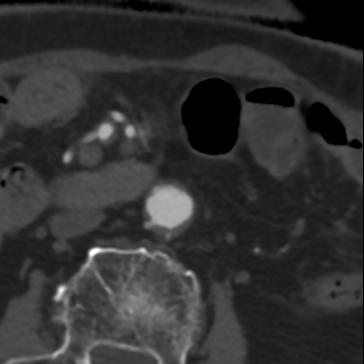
Axial CT angiography image of the abdomen.
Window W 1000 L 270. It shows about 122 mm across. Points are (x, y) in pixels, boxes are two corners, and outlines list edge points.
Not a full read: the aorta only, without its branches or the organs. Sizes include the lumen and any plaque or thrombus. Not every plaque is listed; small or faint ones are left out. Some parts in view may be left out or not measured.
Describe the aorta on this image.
Abdominal aorta: (145, 182)-(194, 235)
- finding: no aneurysm, dissection or stenosis
- size: about 18 mm across
- lumen: outline (161, 184) (179, 188) (180, 193) (187, 194) (194, 203) (190, 218) (170, 230) (149, 225) (151, 218) (145, 209) (151, 190)